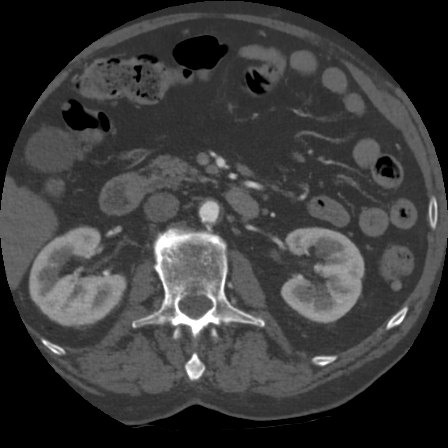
Axial CT image of the abdomen.
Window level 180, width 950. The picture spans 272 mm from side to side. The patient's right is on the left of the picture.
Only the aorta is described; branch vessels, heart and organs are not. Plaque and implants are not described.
In view: abdominal aorta.
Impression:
Arterial phase. Attenuation in the aorta is near 410 HU. No aneurysm or dissection.